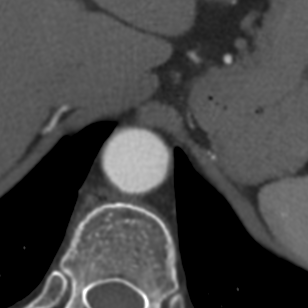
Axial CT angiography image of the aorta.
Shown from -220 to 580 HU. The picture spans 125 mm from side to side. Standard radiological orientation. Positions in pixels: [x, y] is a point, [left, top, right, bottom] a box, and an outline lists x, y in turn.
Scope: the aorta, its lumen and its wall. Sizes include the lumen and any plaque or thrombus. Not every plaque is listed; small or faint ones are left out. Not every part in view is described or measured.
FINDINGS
Aorta [102, 128, 169, 193]: single lumen, without aneurysm or stenosis, diameter about 27 mm. Lumen: near 370 HU.
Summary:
No aneurysm, dissection or stenosis here.